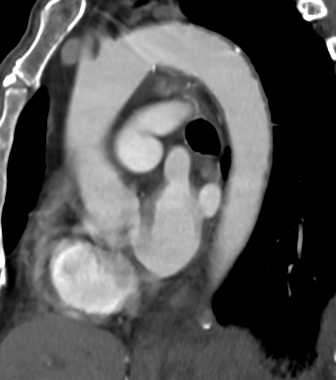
Oblique sagittal (candy-cane) CT angiography reformat of the thoracic aorta.
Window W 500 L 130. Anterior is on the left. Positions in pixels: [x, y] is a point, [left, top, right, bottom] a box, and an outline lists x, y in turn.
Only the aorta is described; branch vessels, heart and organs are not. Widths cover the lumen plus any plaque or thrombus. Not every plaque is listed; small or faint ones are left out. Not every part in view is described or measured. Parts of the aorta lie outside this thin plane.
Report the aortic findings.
Aorta from the ascending part to the descending thoracic part outline [173, 23, 217, 36, 239, 51, 267, 97, 273, 142, 264, 202, 225, 267, 216, 225, 232, 157, 216, 101, 198, 75, 162, 63, 150, 68, 98, 134, 125, 182, 65, 182, 64, 158, 77, 149, 68, 119, 79, 64, 139, 29]: not aneurysmal, dissected or narrowed. Non-calcified plaque or thrombus: outline [213, 95, 217, 97, 216, 100, 220, 103, 224, 109, 225, 119, 229, 127, 228, 132, 223, 127, 223, 121, 220, 117, 220, 112, 216, 104, 217, 101, 211, 99]; outline [226, 189, 229, 190, 229, 196, 226, 205, 222, 208, 223, 192]; outline [268, 157, 271, 159, 271, 172, 266, 176, 266, 189, 262, 191, 262, 174, 267, 167].